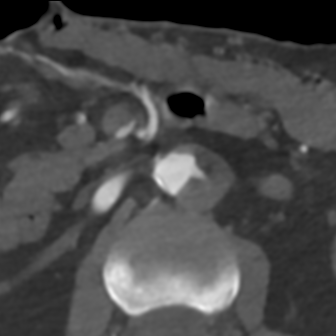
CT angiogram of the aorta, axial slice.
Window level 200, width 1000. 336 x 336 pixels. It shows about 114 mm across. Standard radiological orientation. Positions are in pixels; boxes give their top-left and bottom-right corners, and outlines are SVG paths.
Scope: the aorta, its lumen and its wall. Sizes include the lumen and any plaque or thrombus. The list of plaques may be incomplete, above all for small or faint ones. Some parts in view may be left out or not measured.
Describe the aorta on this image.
Aorta x1=165 y1=149 x2=228 y2=209: dissection, with two lumens, 22 x 21 mm. True lumen: (x=179, y=165), along the right anterior wall. False lumen: outline M192 149H206L217 154L228 171L222 198L205 209H189L172 195L195 163Z, along the left posterior wall, near 70 HU.